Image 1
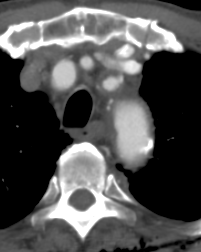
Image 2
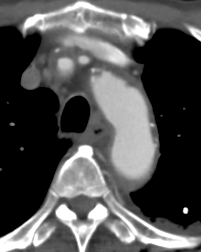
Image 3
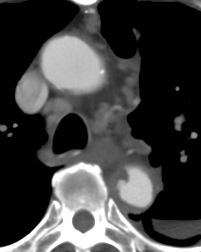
Axial CT angiography series of the aorta from top to bottom.
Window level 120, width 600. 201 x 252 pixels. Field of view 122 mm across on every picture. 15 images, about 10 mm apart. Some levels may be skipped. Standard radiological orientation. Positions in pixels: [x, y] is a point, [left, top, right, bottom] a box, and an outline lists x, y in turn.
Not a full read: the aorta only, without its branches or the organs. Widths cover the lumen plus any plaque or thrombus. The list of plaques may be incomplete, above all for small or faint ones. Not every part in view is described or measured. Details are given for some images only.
Image 3. Ascending aorta [43, 37, 103, 88]: single lumen, without aneurysm or stenosis, about 30 mm wide, cut at a slant. Descending aorta [113, 163, 155, 209]: non-enhancing thickening of the wall, measuring 30 by 25 mm. Patent lumen: [137, 191], taking 55% of the vessel's area. Wall thickening: [121, 173], along the anterior wall; [130, 206], on the right posterior side.
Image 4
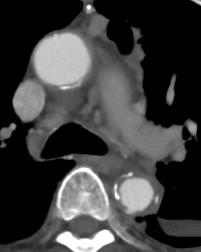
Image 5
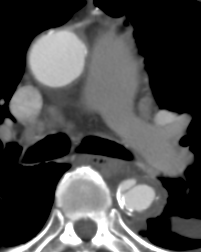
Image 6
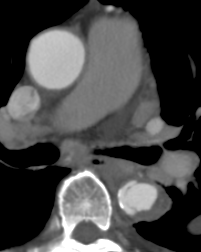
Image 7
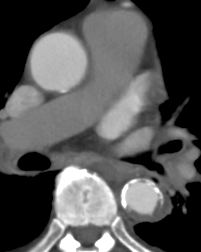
Image 4. Ascending aorta [35, 34, 87, 84]: no aneurysm, dissection or stenosis, diameter about 32 mm. Descending aorta [114, 174, 158, 213]: non-enhancing thickening of the wall, measuring 28 by 24 mm. Patent lumen: [136, 193], 60% of the cross-section. Wall thickening: [122, 179], along the right anterior wall; [150, 206], along the left posterior wall. Wall calcification: [117, 196], along the right wall.
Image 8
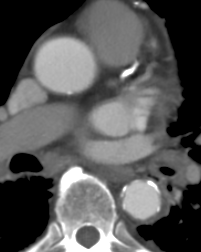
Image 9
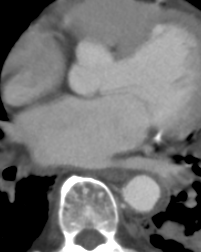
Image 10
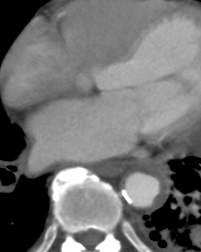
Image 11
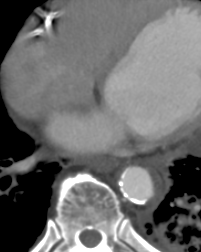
Image 10. Descending aorta [120, 168, 164, 207]: non-enhancing thickening of the wall, measuring 28 by 24 mm. Patent lumen: [142, 188], taking 60% of the vessel's area. Wall thickening: [159, 197], along the left posterior wall. Wall calcification: [124, 193], along the right posterior wall.
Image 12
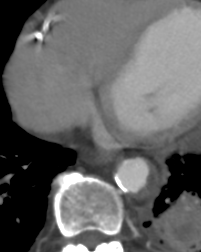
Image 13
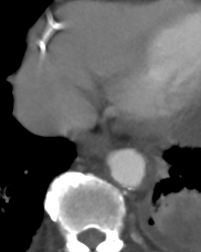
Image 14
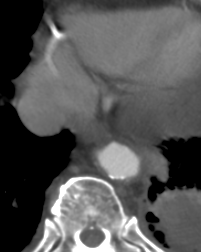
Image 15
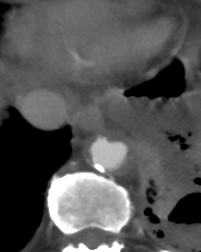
Image 12. Descending aorta [115, 157, 157, 199]: non-enhancing wall thickening beside the lumen, about 26 mm across. Patent lumen: [133, 173], 45% of the cross-section. Wall thickening: [149, 185], on the left posterior side. Wall calcification: [118, 182], on the right posterior side.
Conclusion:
Non-enhancing wall thickening of the descending aorta, seen from images 3 to 15. Aortic wall calcification.